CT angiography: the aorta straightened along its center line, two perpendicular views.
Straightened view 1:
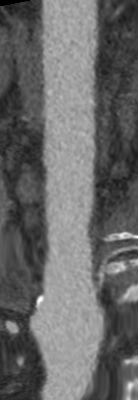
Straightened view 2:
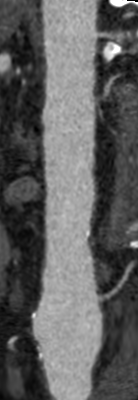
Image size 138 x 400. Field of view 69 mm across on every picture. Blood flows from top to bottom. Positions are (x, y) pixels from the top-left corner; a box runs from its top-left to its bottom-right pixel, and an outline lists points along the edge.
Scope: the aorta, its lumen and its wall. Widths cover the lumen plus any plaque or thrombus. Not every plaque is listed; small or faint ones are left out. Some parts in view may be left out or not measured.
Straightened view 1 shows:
Aorta from the diaphragm to the abdominal part (42, 0)-(97, 239): single lumen, without aneurysm or stenosis, greatest width here about 27 mm. Non-calcified wall material: (90, 228).
Abdominal aorta (29, 227)-(103, 399): aneurysm, up to about 35 mm wide on this picture. Calcified plaque: (40, 299).
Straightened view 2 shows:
Aorta from the diaphragm to the abdominal part (42, 0)-(97, 242): no aneurysm, dissection or stenosis, up to about 26 mm wide on this picture. Calcified plaque: (87, 233).
Abdominal aorta (31, 228)-(102, 399): aneurysm, up to about 34 mm wide on this picture. Calcified plaque: (34, 315).
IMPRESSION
Aneurysm of the abdominal aorta. Calcified and non-calcified wall material.